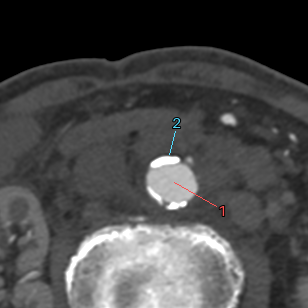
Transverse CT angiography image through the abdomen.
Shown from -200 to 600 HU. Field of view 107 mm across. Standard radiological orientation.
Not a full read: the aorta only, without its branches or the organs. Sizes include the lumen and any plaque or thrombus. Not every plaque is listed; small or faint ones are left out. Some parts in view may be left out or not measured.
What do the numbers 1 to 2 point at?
1. Lumen of the abdominal aorta.
2. Wall calcification in the abdominal aorta.
No aneurysm, dissection or stenosis here. Atherosclerosis, with calcified plaque.